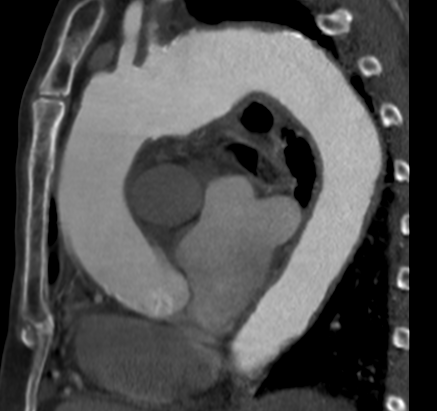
CT angiogram, oblique sagittal view along the aortic arch.
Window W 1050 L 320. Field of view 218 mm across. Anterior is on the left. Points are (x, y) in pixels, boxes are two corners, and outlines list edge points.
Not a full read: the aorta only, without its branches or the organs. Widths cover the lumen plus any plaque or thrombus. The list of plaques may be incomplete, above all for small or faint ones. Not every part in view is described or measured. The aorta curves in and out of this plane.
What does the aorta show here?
Ascending aorta outline (109, 69) (139, 147) (123, 180) (122, 192) (126, 209) (151, 249) (155, 250) (162, 260) (167, 262) (171, 269) (180, 276) (92, 276) (76, 256) (73, 247) (65, 241) (59, 213) (58, 188) (66, 146) (79, 111) (76, 108) (90, 80) (93, 75): no dissection or stenosis seen; the true width is hard to judge on this cut, greatest width here about 34 mm.
Aorta from the ascending part to the arch outline (213, 22) (271, 22) (296, 30) (318, 45) (360, 101) (294, 121) (289, 116) (292, 113) (273, 96) (251, 91) (220, 119) (189, 134) (163, 134) (139, 146) (110, 67) (124, 57) (143, 62) (148, 45) (188, 33) (181, 30) (215, 27): aneurysmal, cut off-center by this plane. Non-calcified wall material: outline (215, 22) (271, 22) (282, 28) (276, 31) (262, 31) (253, 26) (244, 26) (240, 29) (235, 26) (226, 26) (223, 29) (216, 29), about 80 HU. Wall calcification: (298, 36).
Descending thoracic aorta outline (358, 102) (383, 136) (386, 173) (376, 206) (304, 330) (249, 376) (235, 366) (232, 341) (279, 278) (278, 270) (285, 269) (322, 189) (321, 158) (300, 120): mildly dilated, up to about 31 mm wide on this picture. Non-calcified wall material: (365, 222); outline (381, 169) (385, 173) (381, 176) (376, 205) (368, 211) (367, 208) (374, 194) (375, 182).